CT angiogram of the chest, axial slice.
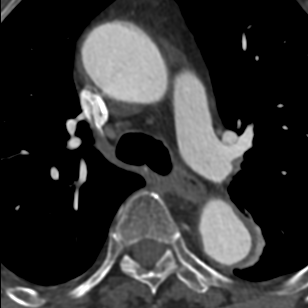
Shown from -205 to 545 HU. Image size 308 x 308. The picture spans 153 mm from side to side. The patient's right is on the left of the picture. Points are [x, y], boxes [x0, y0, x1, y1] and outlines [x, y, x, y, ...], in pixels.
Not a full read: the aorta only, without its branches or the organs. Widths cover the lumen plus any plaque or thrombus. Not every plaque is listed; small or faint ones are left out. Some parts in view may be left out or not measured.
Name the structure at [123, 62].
Lumen of the ascending aorta.
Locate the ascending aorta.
[82, 24, 165, 102].
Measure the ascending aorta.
Short axis about 34 mm (oblique cut).
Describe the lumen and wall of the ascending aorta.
Lumen: near 340 HU.
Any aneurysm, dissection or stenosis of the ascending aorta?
Single lumen, without dissection or stenosis; this cut does not show the true width.
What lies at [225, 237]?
Lumen of the descending aorta.
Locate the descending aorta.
[197, 197, 256, 267].
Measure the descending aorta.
Short axis about 28 mm (oblique cut).
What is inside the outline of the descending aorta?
Lumen: [225, 237]. Non-calcified wall material: [200, 238], on the right side; [215, 263], on the posterior side; outline [222, 197, 228, 199, 241, 217, 248, 219, 255, 229, 256, 244, 252, 256, 242, 263, 240, 260, 250, 248, 250, 235, 231, 208, 221, 200], on the left side.
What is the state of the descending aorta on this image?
No dissection or stenosis seen; the true width is hard to judge on this cut.